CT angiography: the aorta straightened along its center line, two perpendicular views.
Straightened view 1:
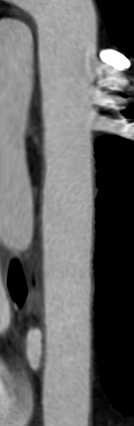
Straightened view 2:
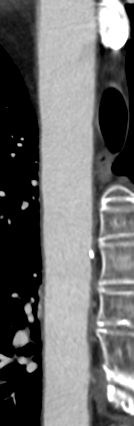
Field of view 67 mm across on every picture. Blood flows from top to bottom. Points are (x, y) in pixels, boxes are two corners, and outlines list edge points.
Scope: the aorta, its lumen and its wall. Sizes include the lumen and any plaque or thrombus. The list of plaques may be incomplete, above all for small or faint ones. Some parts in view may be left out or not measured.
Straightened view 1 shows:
Aorta from the ascending part to the descending thoracic part outline (40, 0) (90, 0) (94, 14) (94, 57) (109, 71) (99, 85) (96, 81) (92, 83) (99, 90) (90, 107) (100, 118) (101, 128) (89, 130) (88, 148) (91, 156) (91, 220) (86, 425) (45, 425) (44, 381) (48, 344) (43, 212) (47, 151) (39, 28) (28, 10): not aneurysmal, dissected or narrowed, greatest width here about 28 mm.
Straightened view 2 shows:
Aorta from the ascending part to the descending thoracic part outline (41, 0) (92, 0) (93, 3) (95, 25) (92, 44) (94, 49) (93, 97) (89, 174) (91, 181) (89, 248) (93, 257) (89, 261) (87, 306) (89, 313) (88, 331) (86, 332) (88, 378) (85, 407) (87, 425) (45, 425) (47, 266) (42, 190) (43, 124) (39, 84): not aneurysmal, dissected or narrowed, up to about 28 mm wide on this picture. Calcified plaque: (91, 254).
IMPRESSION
No aneurysm, dissection or stenosis here. Atherosclerosis, with aortic wall calcification.